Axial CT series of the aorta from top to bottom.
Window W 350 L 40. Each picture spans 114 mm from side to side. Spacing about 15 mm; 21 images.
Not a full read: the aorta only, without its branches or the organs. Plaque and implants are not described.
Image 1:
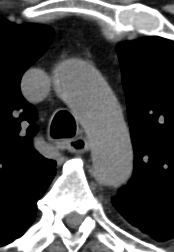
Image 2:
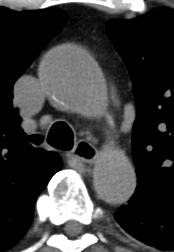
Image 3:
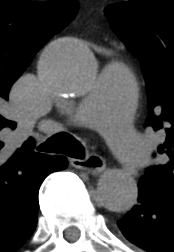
Images 1-3 pass through the ascending aorta, aortic arch and descending aorta.
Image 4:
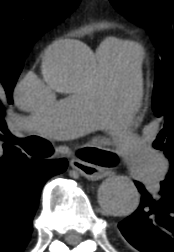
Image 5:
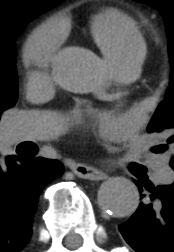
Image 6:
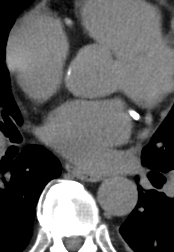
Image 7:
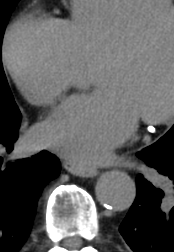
Images 4 to 7: ascending aorta and descending aorta.
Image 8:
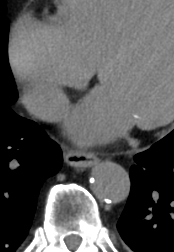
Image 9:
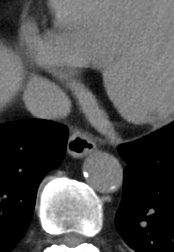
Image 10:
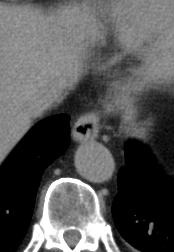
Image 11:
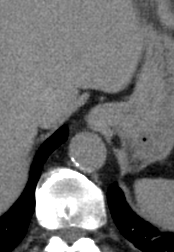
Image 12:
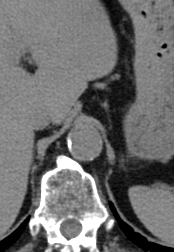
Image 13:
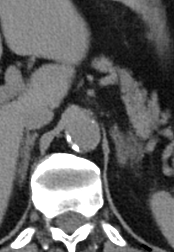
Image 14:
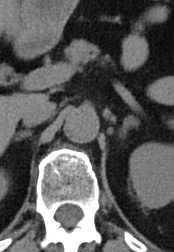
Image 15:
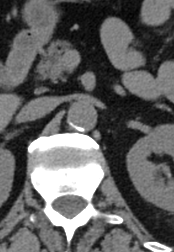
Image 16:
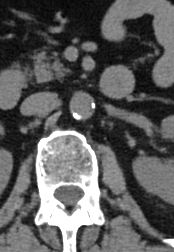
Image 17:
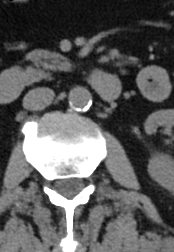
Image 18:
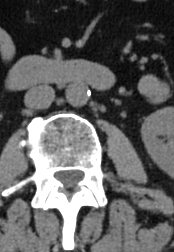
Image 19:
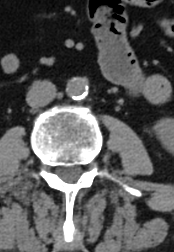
Images 16-19 pass through the abdominal aorta.
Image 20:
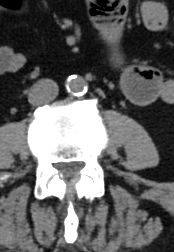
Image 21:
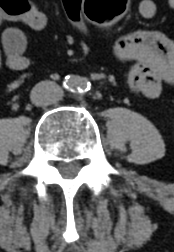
Images 20-21 pass through the abdominal aorta and aortic bifurcation.
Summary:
No intravenous contrast. The aortic blood measures about 40 HU. No aortic aneurysm.